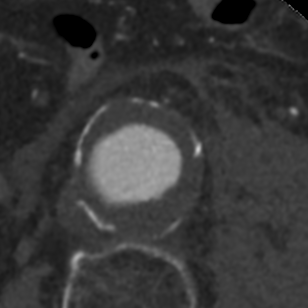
Transverse CT angiography image through the abdomen.
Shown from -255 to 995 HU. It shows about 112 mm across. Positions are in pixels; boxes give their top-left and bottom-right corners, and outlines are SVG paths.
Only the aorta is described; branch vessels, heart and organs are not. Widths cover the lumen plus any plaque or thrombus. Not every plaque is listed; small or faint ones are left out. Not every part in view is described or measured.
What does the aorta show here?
Abdominal aorta x1=70 y1=98 x2=204 y2=235: aneurysmal, about 50 mm across. Patent lumen: outline M129 124H144L165 133L181 158L180 174L159 198L126 204L106 202L92 183L89 171L92 150L102 137Z, near 490 HU. Non-calcified plaque or thrombus: (x=144, y=217).